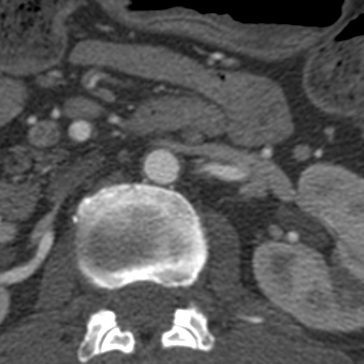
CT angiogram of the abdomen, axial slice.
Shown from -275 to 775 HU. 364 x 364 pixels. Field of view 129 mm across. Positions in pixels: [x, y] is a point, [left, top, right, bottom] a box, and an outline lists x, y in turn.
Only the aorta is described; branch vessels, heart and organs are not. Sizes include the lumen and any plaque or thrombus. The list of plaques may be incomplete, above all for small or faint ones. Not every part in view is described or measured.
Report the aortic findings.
Abdominal aorta [145, 151, 176, 182]: not aneurysmal, dissected or narrowed, about 12 mm across. Lumen: about 420 HU.